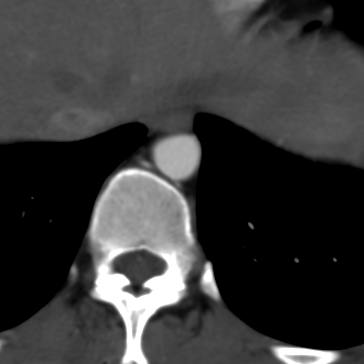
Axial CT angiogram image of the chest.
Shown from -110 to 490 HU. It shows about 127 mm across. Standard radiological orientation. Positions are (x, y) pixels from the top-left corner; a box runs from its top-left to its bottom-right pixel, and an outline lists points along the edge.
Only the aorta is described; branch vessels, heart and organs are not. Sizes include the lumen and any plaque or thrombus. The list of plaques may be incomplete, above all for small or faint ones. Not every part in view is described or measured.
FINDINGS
Descending thoracic aorta (155, 138)-(197, 177): normal, diameter about 15 mm.
IMPRESSION
Normal aorta here.